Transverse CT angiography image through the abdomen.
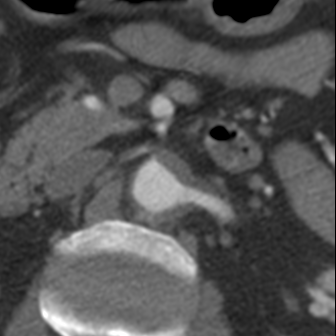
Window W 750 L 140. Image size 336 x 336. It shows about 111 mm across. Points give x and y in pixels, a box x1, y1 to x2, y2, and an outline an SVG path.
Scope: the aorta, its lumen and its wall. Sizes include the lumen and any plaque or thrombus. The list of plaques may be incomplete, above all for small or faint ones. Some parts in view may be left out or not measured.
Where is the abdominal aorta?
x1=129 y1=152 x2=197 y2=216.
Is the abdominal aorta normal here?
Non-enhancing wall thickening beside the lumen.
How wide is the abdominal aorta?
23 x 21 mm.
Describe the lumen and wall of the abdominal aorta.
Contrast-filled lumen: outline M150 160H155L180 185L196 191L197 199L178 200L162 210L145 208L135 198L133 187L139 171Z, 55% of the cross-section. Wall thickening: (x=174, y=165), along the left anterior wall; (x=179, y=208), on the left posterior side.